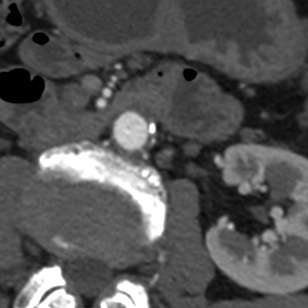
CT angiogram of the abdomen, axial slice.
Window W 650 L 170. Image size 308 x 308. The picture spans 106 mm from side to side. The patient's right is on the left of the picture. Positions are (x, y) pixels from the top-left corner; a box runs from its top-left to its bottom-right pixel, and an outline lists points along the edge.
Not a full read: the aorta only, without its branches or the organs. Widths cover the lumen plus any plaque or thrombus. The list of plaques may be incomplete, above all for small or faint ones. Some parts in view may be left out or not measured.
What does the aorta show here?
Abdominal aorta: outline (125, 109) (140, 109) (153, 124) (153, 145) (145, 153) (129, 153) (117, 143) (115, 125)
- finding: not aneurysmal, dissected or narrowed
- size: measuring 16 by 14 mm
- patent lumen: outline (125, 113) (135, 113) (147, 125) (147, 139) (139, 147) (129, 149) (115, 137) (115, 125), about 350 HU
- calcified plaque: (152, 128), on the left anterior side